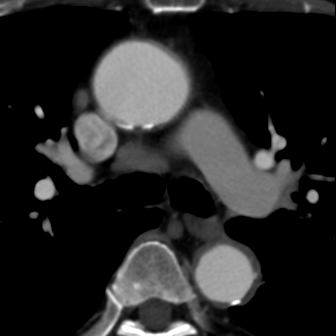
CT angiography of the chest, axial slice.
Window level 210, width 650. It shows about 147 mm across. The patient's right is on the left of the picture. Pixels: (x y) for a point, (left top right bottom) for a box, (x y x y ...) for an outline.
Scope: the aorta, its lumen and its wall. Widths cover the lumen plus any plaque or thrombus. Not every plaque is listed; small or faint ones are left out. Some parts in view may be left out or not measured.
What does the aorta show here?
[{"segment": "ascending aorta", "location": "(94 42 187 128)", "finding": "borderline calibre; not dissected or narrowed", "size": "diameter about 39 mm", "contrast-filled lumen": "near 310 HU"},
{"segment": "descending thoracic aorta", "location": "(194 240 259 304)", "finding": "single lumen, without aneurysm or stenosis", "size": "measuring 30 by 27 mm", "contrast-filled lumen": "outline (218 246 228 246 241 253 248 261 253 276 243 295 228 302 206 295 197 280 197 269 201 259)", "non-calcified wall material": "outline (215 240 231 240 241 244 255 258 259 271 252 271 246 257 228 245 218 245 211 249 200 259 199 264 194 266 197 253), on the anterior side; outline (257 273 257 286 246 298 244 293), on the left posterior side", "wall calcification": "(235 302), along the posterior wall"}]